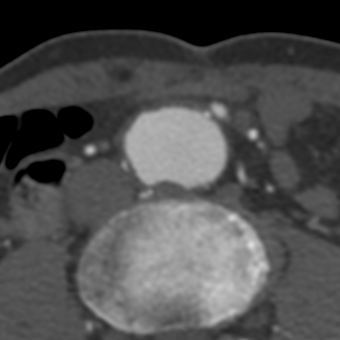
CT angiography of the abdomen, axial slice.
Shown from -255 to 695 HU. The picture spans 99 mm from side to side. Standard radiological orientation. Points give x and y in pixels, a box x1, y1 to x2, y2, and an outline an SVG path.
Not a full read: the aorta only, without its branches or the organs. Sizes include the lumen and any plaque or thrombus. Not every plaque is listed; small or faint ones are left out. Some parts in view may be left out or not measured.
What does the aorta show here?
Abdominal aorta: x1=116 y1=101 x2=230 y2=194
- finding: aneurysmal
- size: 34 x 27 mm
- contrast-filled lumen: outline M162 108L205 111L214 120L225 143V162L214 180L185 187L171 180L149 185L137 176L125 152V134L142 112Z
- non-calcified plaque or thrombus: (x=120, y=146), on the right side; (x=158, y=105), along the anterior wall; (x=165, y=188), along the posterior wall